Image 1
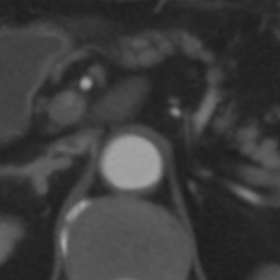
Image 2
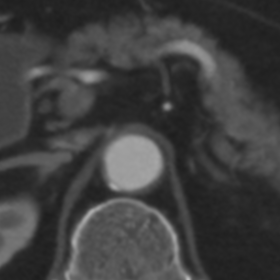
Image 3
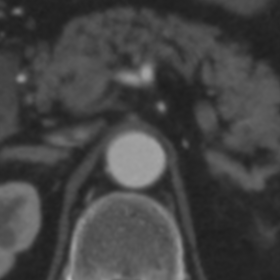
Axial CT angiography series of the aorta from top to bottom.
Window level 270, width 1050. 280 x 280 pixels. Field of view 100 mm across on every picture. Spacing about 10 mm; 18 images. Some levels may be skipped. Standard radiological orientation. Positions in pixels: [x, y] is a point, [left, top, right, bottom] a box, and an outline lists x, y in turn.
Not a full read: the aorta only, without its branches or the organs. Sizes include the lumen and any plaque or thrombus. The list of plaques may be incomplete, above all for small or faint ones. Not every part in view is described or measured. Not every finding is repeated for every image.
Image 2. Aorta [105, 135, 161, 192]: not aneurysmal, dissected or narrowed, diameter about 21 mm.
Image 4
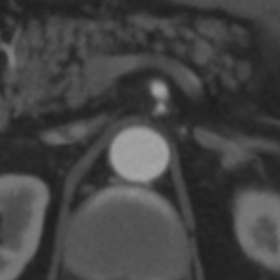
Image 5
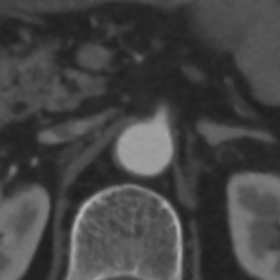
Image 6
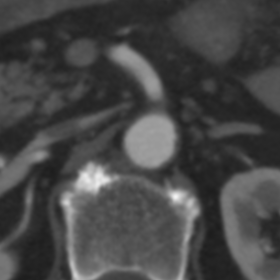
Image 6. Aorta [126, 115, 174, 166]: not aneurysmal, dissected or narrowed, diameter about 18 mm.
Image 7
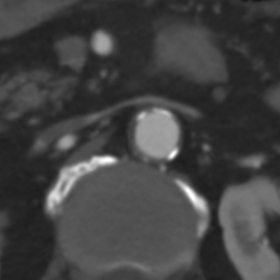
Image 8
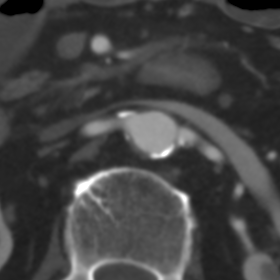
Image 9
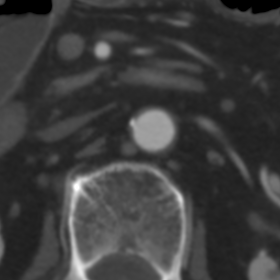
Image 7. Aorta [130, 107, 177, 157]: no aneurysm, dissection or stenosis, diameter about 18 mm. Lumen: [156, 136]. Calcified plaque: [172, 154], along the left posterior wall.
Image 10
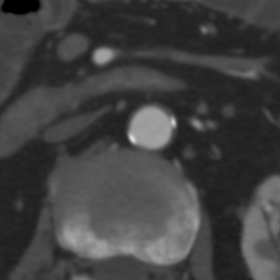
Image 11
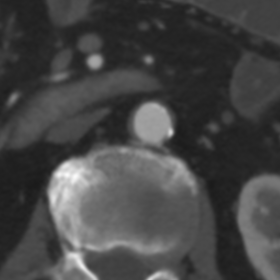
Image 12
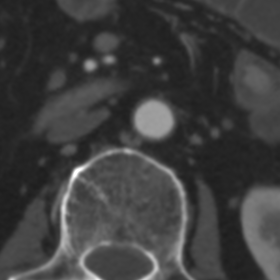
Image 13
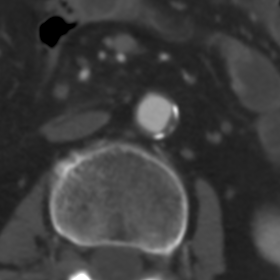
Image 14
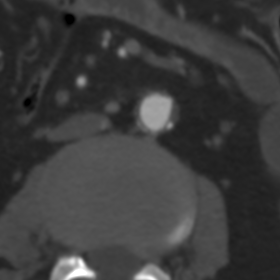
Image 11. Abdominal aorta [133, 102, 170, 144]: not aneurysmal, dissected or narrowed, 16 x 14 mm. Lumen: [149, 125]. Calcified plaque: [170, 132], along the left posterior wall.
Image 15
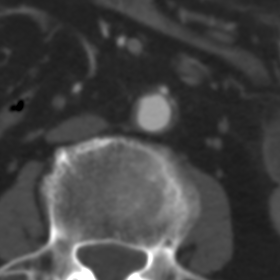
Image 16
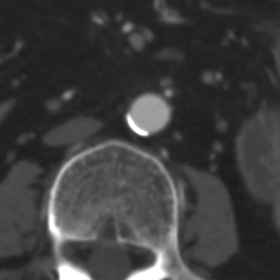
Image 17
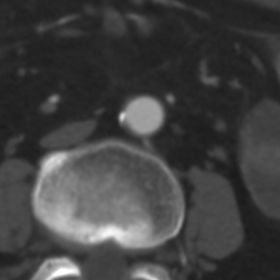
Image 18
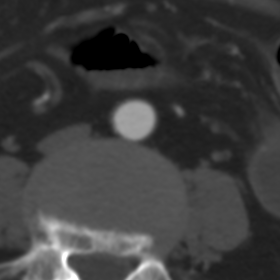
Image 18. Abdominal aorta [115, 102, 153, 138]: not aneurysmal, dissected or narrowed, about 14 mm across.
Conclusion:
No aneurysm, dissection or stenosis on these images. Atherosclerosis, with calcified and non-calcified wall material.